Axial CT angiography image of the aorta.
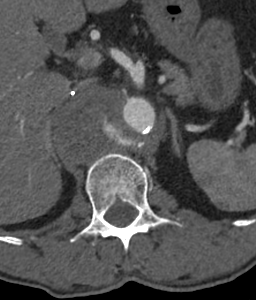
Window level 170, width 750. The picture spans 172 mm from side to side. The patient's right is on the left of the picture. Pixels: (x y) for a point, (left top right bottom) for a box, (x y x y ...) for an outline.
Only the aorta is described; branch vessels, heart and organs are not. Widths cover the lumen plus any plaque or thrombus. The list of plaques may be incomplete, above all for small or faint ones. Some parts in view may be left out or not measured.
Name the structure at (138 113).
Patent lumen of the aorta.
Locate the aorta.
Outline (86 89 108 89 118 93 126 99 134 98 144 100 152 108 153 126 160 134 158 142 150 149 136 149 126 146 117 151 103 152 90 158 78 158 68 154 62 149 56 139 56 117 61 107 69 98).
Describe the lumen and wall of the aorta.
Patent lumen: (138 113), on the left side. Non-calcified plaque or thrombus: (80 129). Wall calcification: (147 130), on the left side.
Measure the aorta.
Measuring 72 by 46 mm.
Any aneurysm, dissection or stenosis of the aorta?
Aneurysmal dilatation.